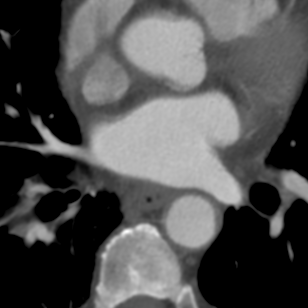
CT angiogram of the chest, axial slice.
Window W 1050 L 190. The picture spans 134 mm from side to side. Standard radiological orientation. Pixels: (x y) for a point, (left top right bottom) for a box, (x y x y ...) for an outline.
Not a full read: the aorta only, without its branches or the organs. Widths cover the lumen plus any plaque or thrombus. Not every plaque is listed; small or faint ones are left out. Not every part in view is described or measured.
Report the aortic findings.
Proximal ascending aorta (122 16 204 86): not aneurysmal, dissected or narrowed, about 29 mm wide, cut at a slant. Contrast-filled lumen: near 400 HU.
Descending aorta (163 194 221 250): single lumen, without aneurysm or stenosis, about 25 mm across. Contrast-filled lumen: about 370 HU.